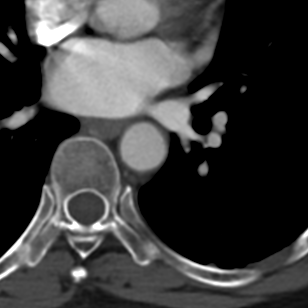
CT angiogram of the chest, axial slice.
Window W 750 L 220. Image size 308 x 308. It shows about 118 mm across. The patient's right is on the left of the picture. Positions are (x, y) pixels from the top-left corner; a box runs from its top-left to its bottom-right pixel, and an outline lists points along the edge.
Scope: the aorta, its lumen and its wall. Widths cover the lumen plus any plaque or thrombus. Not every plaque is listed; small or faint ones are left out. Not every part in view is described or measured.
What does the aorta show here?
Descending aorta: (121, 122)-(167, 171)
- finding: no aneurysm, dissection or stenosis
- size: diameter about 19 mm